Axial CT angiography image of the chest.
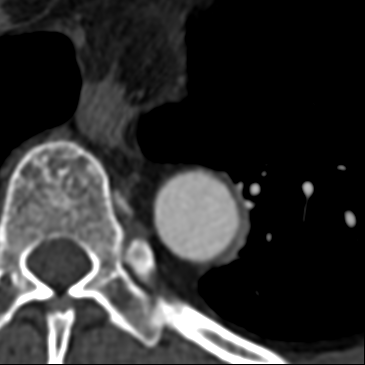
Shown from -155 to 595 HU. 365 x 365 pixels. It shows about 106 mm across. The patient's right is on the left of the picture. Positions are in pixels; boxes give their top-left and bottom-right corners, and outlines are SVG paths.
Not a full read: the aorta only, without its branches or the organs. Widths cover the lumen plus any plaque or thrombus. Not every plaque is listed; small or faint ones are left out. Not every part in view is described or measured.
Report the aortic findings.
Descending thoracic aorta x1=156 y1=172 x2=238 y2=261: no aneurysm, dissection or stenosis, about 25 mm across. Contrast-filled lumen: near 340 HU.